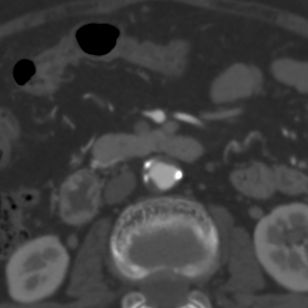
Transverse CT angiography image through the abdomen.
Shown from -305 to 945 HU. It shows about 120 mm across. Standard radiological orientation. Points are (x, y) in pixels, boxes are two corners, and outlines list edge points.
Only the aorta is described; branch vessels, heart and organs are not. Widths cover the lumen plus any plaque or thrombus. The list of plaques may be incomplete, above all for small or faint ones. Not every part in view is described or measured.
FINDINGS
Abdominal aorta (142, 156)-(183, 191): thickened wall, lumen only mildly narrowed, 16 x 14 mm. Lumen: outline (153, 160) (175, 168) (175, 181) (171, 186) (160, 188) (152, 178) (144, 179), 55% of the cross-section. Non-calcified wall material: (152, 185), on the right posterior side; (167, 160), along the anterior wall. Wall calcification: (147, 164), on the right anterior side; (178, 175), along the left wall.
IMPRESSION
Wall thickening (plaque or thrombus) of the abdominal aorta. Calcified plaque.